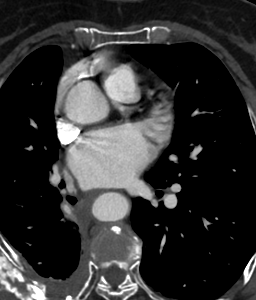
CT angiogram of the chest, axial slice.
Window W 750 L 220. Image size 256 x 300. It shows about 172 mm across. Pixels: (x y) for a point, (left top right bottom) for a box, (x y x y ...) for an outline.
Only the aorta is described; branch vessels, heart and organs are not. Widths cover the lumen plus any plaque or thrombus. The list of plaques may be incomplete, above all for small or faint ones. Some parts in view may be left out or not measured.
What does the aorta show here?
Proximal ascending aorta: (63 89 104 124)
- finding: not aneurysmal, dissected or narrowed
- size: about 24 mm wide, cut at a slant
- lumen: near 380 HU
Descending aorta: (93 193 127 220)
- finding: not aneurysmal, dissected or narrowed
- size: about 19 mm wide, cut at a slant